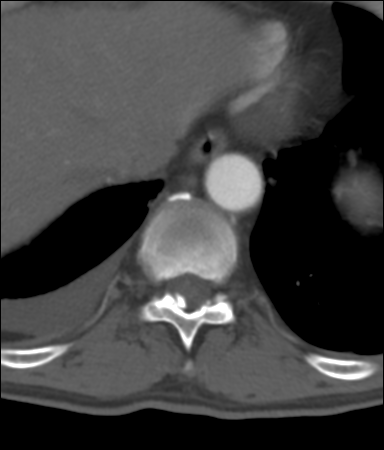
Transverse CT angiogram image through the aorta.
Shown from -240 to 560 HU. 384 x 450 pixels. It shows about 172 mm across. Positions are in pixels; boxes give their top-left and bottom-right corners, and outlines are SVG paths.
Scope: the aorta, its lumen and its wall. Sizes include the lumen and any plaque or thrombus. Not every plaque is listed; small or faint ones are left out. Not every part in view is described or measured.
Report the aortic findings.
Aorta: x1=209 y1=156 x2=260 y2=209
- finding: single lumen, without aneurysm or stenosis
- size: diameter about 24 mm